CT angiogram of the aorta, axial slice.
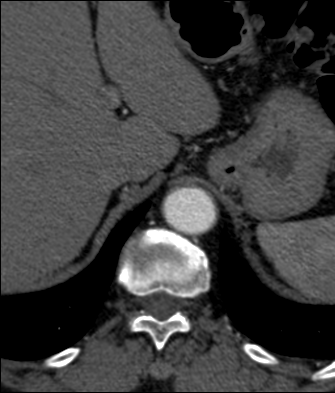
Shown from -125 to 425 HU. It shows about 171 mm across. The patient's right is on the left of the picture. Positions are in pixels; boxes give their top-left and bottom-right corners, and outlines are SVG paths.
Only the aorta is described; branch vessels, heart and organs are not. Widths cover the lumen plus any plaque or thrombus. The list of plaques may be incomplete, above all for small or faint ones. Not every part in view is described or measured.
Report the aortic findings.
Aorta: outline M181 187H195L203 190L214 205L215 219L202 232L178 231L166 220L165 199Z
- finding: not aneurysmal, dissected or narrowed
- size: about 26 mm across